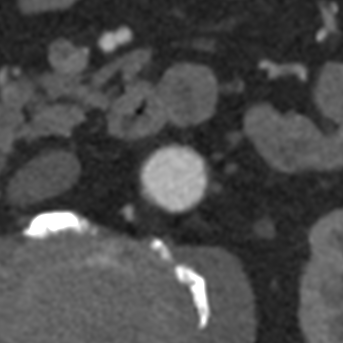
Transverse CT angiogram image through the abdomen.
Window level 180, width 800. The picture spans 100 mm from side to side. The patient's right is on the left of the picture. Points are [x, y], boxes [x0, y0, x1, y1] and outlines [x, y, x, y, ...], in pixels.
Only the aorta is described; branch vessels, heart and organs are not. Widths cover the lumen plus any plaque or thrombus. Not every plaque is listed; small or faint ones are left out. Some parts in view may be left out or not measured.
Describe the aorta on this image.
Abdominal aorta: [145, 150, 204, 209]
- finding: not aneurysmal, dissected or narrowed
- size: diameter about 17 mm
- contrast-filled lumen: near 330 HU